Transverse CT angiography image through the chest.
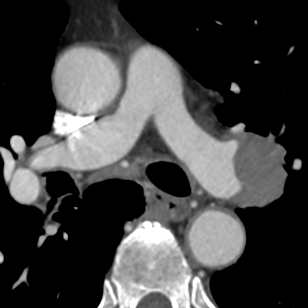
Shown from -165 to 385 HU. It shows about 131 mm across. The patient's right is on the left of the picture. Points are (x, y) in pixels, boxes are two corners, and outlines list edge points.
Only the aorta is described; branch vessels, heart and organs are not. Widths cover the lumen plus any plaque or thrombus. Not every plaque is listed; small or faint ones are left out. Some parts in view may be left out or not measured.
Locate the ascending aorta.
(54, 48)-(119, 113).
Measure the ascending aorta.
Diameter about 28 mm.
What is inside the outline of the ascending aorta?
Contrast-filled lumen: near 230 HU.
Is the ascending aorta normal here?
Not aneurysmal, dissected or narrowed.
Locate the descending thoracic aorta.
(185, 209)-(242, 266).
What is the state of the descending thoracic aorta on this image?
No aneurysm, dissection or stenosis.
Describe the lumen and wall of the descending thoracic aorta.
Contrast-filled lumen: about 220 HU.
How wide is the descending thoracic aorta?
25 x 25 mm.